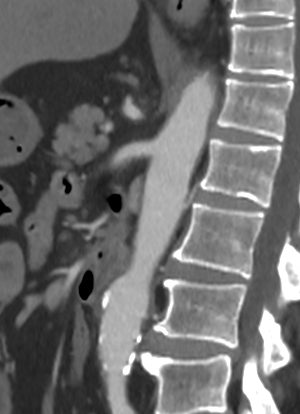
Sagittal CT angiography reformat of the abdominal aorta.
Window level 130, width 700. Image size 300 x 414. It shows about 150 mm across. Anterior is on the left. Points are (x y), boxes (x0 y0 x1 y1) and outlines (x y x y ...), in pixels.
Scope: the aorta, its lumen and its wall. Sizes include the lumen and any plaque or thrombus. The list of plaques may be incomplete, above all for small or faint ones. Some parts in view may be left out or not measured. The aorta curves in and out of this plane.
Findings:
Aorta from the diaphragm to the abdominal part outline (200 75 207 75 213 103 187 180 185 205 151 270 140 341 132 348 135 356 130 368 104 371 100 351 104 297 135 258 145 183 159 135 184 90): not aneurysmal, dissected or narrowed, up to about 21 mm wide on this picture. Wall calcification: (101 339); (105 302); (126 370); (138 339).
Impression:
No aneurysm, dissection or stenosis here. Atherosclerosis, with calcified plaque.